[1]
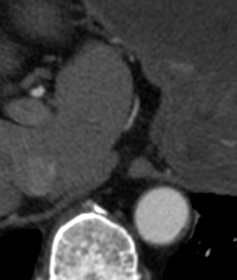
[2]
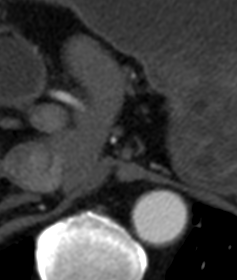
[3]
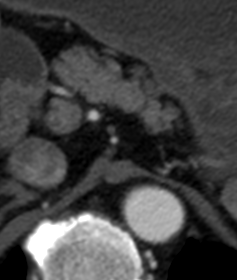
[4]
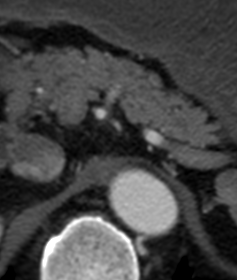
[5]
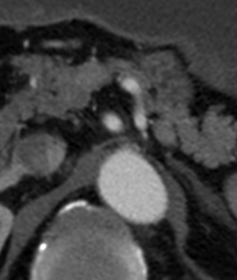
Consecutive axial CT angiogram images running from head to feet.
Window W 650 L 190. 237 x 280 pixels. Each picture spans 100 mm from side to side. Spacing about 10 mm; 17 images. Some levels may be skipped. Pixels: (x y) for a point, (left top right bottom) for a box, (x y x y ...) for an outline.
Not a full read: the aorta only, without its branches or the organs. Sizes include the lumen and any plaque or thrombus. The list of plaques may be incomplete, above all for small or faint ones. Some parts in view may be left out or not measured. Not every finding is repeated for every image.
Image 2. Aorta (134 192 184 241): no aneurysm, dissection or stenosis, about 21 mm across.
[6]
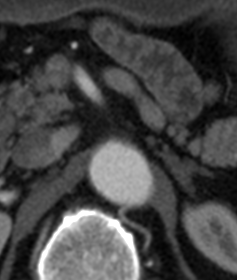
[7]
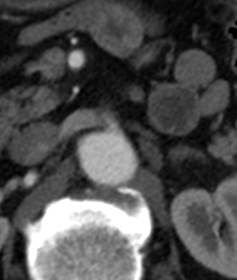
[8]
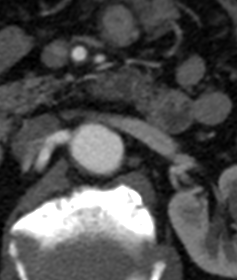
Image 8. Abdominal aorta (72 126 121 171): single lumen, without aneurysm or stenosis, measuring 22 by 18 mm.
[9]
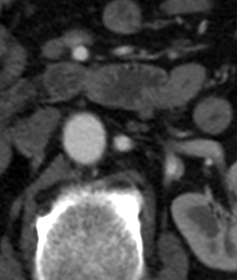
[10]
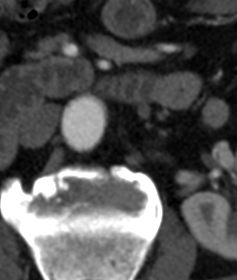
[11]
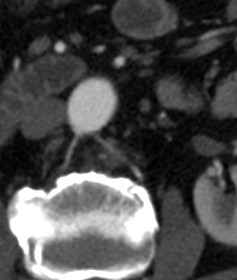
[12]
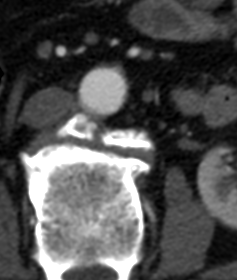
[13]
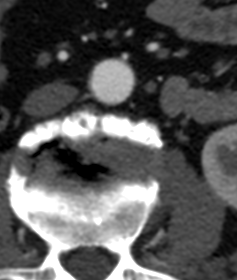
Image 13. Abdominal aorta (93 61 132 101): not aneurysmal, dissected or narrowed, measuring 18 by 17 mm.
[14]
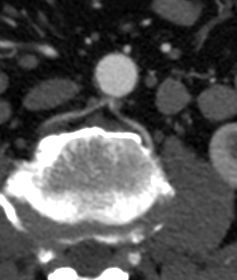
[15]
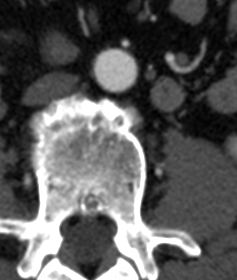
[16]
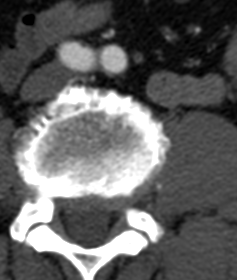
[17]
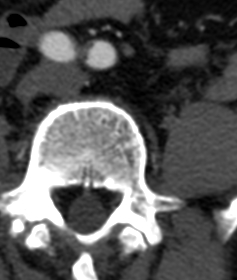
Image 15. Abdominal aorta (96 50 135 88): no aneurysm, dissection or stenosis, about 17 mm across.
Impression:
No aneurysm, dissection or stenosis on these images. Atherosclerosis, with non-calcified plaque or thrombus.